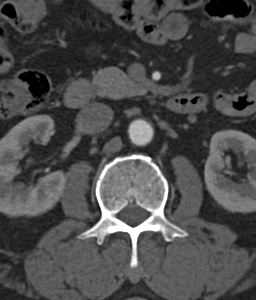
CT angiography of the abdomen, axial slice.
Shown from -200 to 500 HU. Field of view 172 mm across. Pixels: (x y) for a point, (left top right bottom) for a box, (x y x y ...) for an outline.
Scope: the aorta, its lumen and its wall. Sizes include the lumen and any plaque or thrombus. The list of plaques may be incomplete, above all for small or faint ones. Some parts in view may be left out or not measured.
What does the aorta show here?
Abdominal aorta (128 117 153 144): no aneurysm, dissection or stenosis, 20 x 17 mm. Lumen: outline (136 120 144 121 152 130 150 139 143 144 133 142 130 137 129 127), about 290 HU. Non-calcified wall material: (148 121), on the left anterior side.